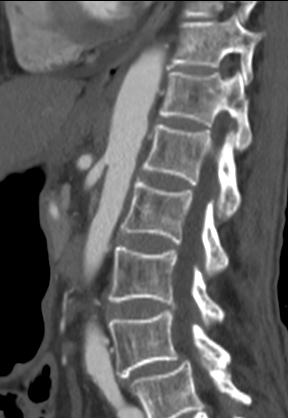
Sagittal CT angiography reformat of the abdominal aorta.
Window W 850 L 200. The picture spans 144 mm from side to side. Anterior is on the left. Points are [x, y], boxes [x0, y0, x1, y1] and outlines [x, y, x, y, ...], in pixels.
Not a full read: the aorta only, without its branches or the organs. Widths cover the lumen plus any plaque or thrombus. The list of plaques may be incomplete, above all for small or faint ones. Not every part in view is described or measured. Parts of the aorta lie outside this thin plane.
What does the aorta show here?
[{"segment": "aorta from the diaphragm to the abdominal part", "location": "outline [151, 48, 162, 48, 164, 61, 159, 88, 148, 112, 147, 133, 136, 155, 136, 164, 129, 181, 123, 208, 114, 224, 108, 248, 95, 272, 91, 276, 86, 276, 85, 245, 105, 179, 107, 169, 105, 152, 117, 93, 130, 66, 140, 55]", "finding": "single lumen, without aneurysm or stenosis", "size": "up to about 18 mm wide on this picture"},
{"segment": "abdominal aorta", "location": "[85, 323, 113, 379]", "finding": "not aneurysmal, dissected or narrowed", "size": "greatest width here about 12 mm"}]